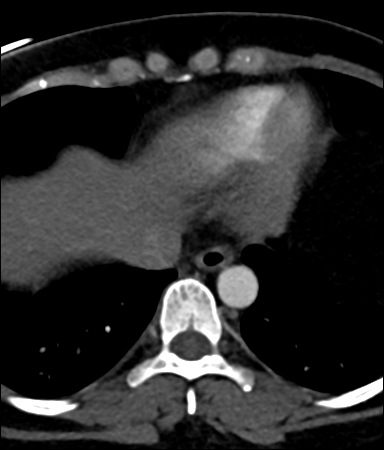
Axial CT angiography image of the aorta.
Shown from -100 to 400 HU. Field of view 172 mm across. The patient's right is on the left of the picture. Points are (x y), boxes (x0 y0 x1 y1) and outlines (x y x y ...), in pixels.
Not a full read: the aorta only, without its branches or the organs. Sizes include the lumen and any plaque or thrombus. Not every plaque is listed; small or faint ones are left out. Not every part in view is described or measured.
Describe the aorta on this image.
Aorta (218 267 257 306): normal, measuring 19 by 18 mm.